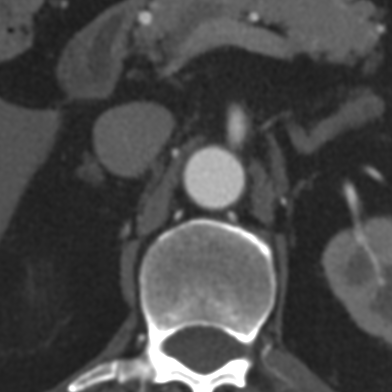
CT angiogram of the aorta, axial slice.
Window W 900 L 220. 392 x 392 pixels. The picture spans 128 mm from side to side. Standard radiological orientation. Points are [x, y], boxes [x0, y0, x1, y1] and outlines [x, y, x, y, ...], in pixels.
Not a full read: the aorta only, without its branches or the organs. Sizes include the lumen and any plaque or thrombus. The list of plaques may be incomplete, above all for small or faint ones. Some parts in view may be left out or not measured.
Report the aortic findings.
Aorta: [184, 143, 243, 207]
- finding: no aneurysm, dissection or stenosis
- size: about 21 mm across